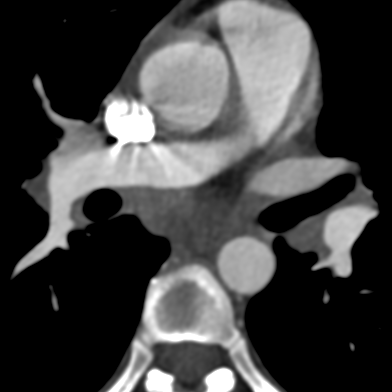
CT angiography of the chest, axial slice.
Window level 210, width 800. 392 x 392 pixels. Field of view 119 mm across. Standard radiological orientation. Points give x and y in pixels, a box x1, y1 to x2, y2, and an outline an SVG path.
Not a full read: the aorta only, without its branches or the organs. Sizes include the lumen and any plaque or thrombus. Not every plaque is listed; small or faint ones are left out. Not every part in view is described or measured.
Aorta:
Ascending aorta x1=138 y1=33 x2=228 y2=131: not aneurysmal, dissected or narrowed, about 28 mm across.
Descending aorta x1=218 y1=237 x2=274 y2=293: normal, measuring 17 by 17 mm.
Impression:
No aneurysm, dissection or stenosis here.